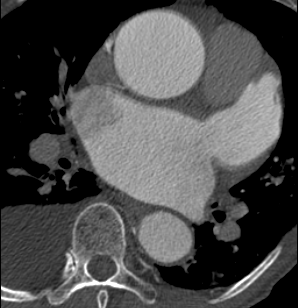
Axial CT angiography image of the chest.
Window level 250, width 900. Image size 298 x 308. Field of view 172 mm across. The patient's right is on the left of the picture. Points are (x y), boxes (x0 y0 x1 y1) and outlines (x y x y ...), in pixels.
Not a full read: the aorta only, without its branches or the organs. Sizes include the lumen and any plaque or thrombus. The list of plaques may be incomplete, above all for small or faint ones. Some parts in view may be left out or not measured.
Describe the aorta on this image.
Proximal ascending aorta (114 11 204 98): aneurysmal dilatation, measuring 53 by 51 mm. Lumen: about 370 HU.
Descending aorta (138 212 191 262): no aneurysm, dissection or stenosis, diameter about 30 mm. Lumen: near 310 HU.